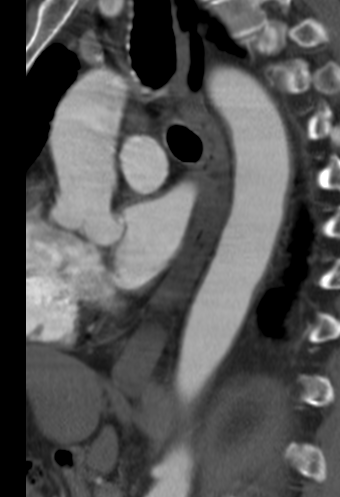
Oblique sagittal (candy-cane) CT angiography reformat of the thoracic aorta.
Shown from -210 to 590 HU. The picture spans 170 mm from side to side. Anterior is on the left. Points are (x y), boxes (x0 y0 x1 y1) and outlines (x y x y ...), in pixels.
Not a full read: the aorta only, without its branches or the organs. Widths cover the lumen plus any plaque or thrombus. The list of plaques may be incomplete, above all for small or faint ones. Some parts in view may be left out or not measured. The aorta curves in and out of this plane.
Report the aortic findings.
Ascending aorta (51 69 127 220): not aneurysmal, dissected or narrowed, greatest width here about 31 mm.
Descending aorta outline (224 69 253 79 272 94 269 100 279 107 291 154 287 205 265 278 232 337 230 350 217 362 220 365 203 394 207 398 182 399 178 397 177 367 184 324 234 195 232 147 223 115 210 95 211 78): single lumen, without aneurysm or stenosis, up to about 29 mm wide on this picture. Non-calcified wall material: outline (210 373 213 375 210 378 207 392 203 394 203 398 196 398 196 393); outline (223 118 227 120 232 131 231 141 225 133); (257 286).
Aorta from the descending thoracic part to the diaphragm (148 447 189 496): single lumen, without aneurysm or stenosis, cut off-center by this plane.